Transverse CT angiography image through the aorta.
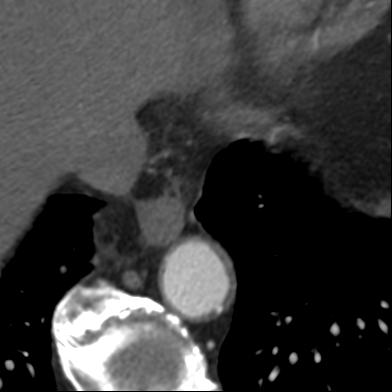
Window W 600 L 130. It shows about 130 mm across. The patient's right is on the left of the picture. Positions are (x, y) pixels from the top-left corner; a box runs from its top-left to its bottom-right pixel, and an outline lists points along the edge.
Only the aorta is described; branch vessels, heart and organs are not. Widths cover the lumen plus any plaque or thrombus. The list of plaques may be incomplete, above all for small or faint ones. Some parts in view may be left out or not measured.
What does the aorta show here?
Aorta: outline (190, 243) (207, 243) (221, 249) (232, 260) (238, 274) (238, 289) (232, 303) (221, 314) (207, 320) (190, 320) (176, 314) (166, 304) (160, 290) (160, 273) (166, 259) (176, 249)
- finding: single lumen, without aneurysm or stenosis
- size: measuring 26 by 26 mm
- lumen: (194, 279), near 250 HU
- non-calcified wall material: (210, 314), on the posterior side; outline (209, 245) (221, 249) (232, 260) (238, 274) (236, 295) (226, 309) (219, 306) (218, 301) (225, 295) (227, 278) (221, 262) (208, 249), along the left wall